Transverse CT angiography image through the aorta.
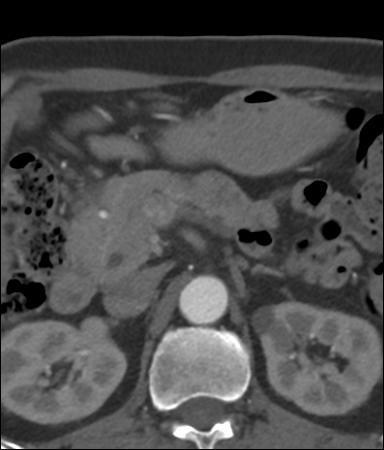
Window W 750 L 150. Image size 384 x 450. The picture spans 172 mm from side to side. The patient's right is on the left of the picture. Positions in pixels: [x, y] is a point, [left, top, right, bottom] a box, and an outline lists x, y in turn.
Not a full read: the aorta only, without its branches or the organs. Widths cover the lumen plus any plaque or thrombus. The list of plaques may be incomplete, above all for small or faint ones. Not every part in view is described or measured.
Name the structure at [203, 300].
Contrast-filled lumen of the aorta.
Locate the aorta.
Outline [196, 278, 214, 278, 220, 281, 227, 296, 221, 314, 207, 323, 195, 323, 180, 308, 182, 291].
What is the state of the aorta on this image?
Not aneurysmal, dissected or narrowed.
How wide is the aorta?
22 x 20 mm.
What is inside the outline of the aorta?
Contrast-filled lumen: near 320 HU.